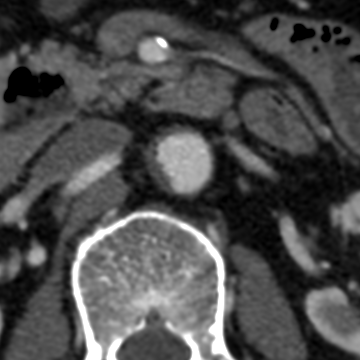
Transverse CT angiography image through the abdomen.
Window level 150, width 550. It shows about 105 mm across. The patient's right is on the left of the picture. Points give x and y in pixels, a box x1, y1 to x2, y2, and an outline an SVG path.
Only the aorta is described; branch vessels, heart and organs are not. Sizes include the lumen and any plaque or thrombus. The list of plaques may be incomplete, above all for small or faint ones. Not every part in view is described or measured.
FINDINGS
Abdominal aorta outline M171 127H189L199 132L208 146V179L189 193L161 186L147 167L149 144Z: wall thickening from plaque or thrombus, without a tight stenosis, 20 x 19 mm. Lumen: outline M173 134H196L208 146V179L189 193L176 191L163 164L156 160L158 144Z, taking 75% of the vessel's area, about 250 HU. Non-calcified plaque or thrombus: outline M171 127H189L191 131L173 133L155 148V160L169 176L170 184L165 187L147 167V148L157 134Z, on the right side, near 40 HU.
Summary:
Wall thickening (plaque or thrombus) of the abdominal aorta.